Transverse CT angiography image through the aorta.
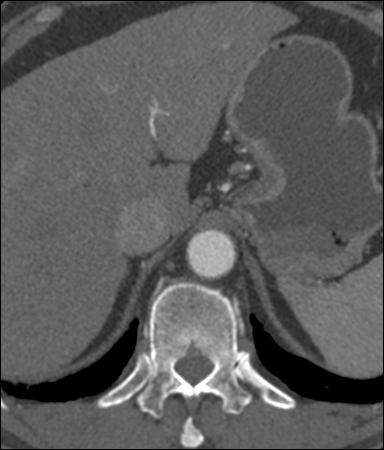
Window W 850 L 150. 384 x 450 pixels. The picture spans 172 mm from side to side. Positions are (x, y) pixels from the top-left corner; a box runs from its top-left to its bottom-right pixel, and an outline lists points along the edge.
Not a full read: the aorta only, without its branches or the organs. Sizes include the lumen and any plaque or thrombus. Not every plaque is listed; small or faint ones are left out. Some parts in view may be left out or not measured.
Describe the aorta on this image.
Aorta (191, 231)-(231, 275): single lumen, without aneurysm or stenosis, about 19 mm across. Lumen: about 320 HU.